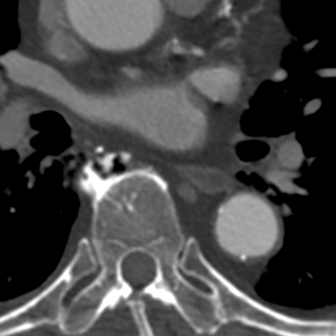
Transverse CT angiogram image through the chest.
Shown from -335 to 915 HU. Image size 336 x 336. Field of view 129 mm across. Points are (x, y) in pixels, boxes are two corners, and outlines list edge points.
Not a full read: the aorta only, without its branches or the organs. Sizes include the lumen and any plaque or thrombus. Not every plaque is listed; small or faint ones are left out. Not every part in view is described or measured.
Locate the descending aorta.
Outline (238, 197) (257, 198) (270, 209) (275, 221) (275, 239) (262, 253) (241, 256) (220, 240) (217, 232) (218, 208).
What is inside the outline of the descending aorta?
Patent lumen: near 460 HU.
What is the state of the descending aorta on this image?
Not aneurysmal, dissected or narrowed.
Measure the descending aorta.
Diameter about 23 mm.